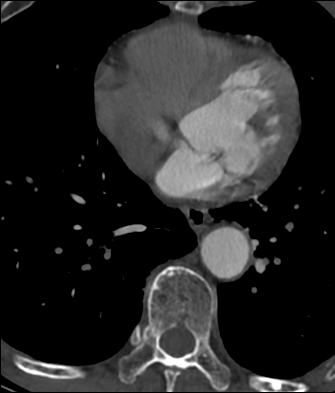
Transverse CT angiogram image through the chest.
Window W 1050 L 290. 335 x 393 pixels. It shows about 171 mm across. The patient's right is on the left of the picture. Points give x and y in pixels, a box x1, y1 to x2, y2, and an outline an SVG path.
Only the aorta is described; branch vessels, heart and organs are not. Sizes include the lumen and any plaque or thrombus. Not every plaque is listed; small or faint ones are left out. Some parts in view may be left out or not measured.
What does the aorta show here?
Descending aorta: x1=202 y1=228 x2=248 y2=277
- finding: single lumen, without aneurysm or stenosis
- size: 25 x 24 mm